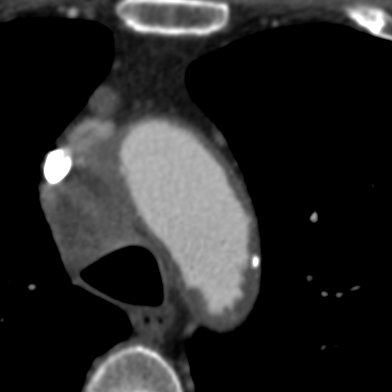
Transverse CT angiogram image through the upper chest.
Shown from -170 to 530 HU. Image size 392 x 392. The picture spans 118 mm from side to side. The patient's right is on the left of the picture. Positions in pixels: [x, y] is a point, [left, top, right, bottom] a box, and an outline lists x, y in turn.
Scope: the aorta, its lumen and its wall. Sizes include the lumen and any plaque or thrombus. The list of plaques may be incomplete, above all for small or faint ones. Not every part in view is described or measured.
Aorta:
Aortic arch [110, 118, 258, 321]: no aneurysm, dissection or stenosis, cut lengthwise, about 30 mm wide. Non-calcified wall material: outline [172, 261, 185, 287, 200, 294, 205, 310, 217, 315, 217, 321, 202, 319, 190, 307, 184, 290, 170, 271]; outline [230, 172, 249, 200, 247, 209, 230, 185, 227, 175]; outline [247, 268, 258, 270, 254, 298, 237, 317, 224, 319, 224, 311, 231, 311, 244, 295, 241, 285]. Calcified plaque: [255, 261].
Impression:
No aneurysm, dissection or stenosis here. Calcified and non-calcified wall material.